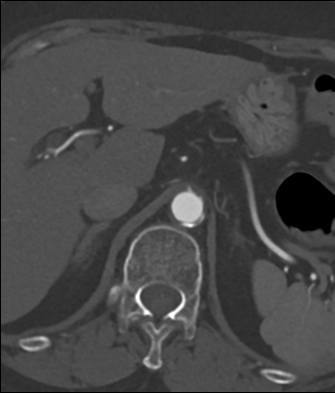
Transverse CT angiogram image through the aorta.
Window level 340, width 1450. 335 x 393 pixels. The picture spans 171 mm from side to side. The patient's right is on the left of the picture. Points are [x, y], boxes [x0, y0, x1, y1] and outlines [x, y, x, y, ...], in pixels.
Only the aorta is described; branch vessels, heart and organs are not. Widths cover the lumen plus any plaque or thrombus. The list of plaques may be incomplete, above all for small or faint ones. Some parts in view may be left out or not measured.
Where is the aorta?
[172, 187, 205, 227].
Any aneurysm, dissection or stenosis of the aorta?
Single lumen, without aneurysm or stenosis.
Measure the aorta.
20 x 17 mm.
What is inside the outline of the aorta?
Contrast-filled lumen: outline [183, 190, 197, 195, 199, 203, 203, 207, 198, 218, 190, 222, 186, 220, 181, 222, 172, 213, 172, 200].